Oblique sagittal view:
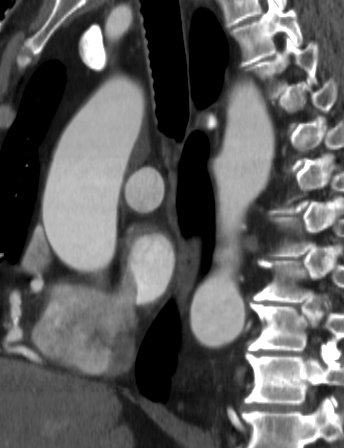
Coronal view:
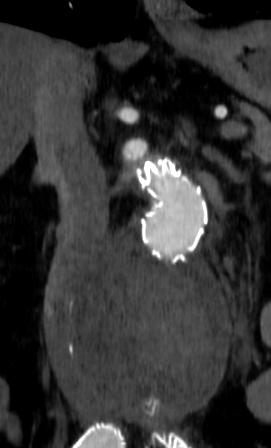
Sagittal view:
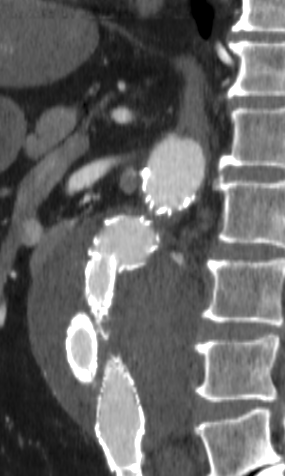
CT of the aorta, lengthwise reformats of the chest and abdomen.
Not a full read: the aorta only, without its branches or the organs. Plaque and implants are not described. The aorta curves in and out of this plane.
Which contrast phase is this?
Arterial phase.
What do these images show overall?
Taken as a whole, the scan shows an aortic aneurysm.